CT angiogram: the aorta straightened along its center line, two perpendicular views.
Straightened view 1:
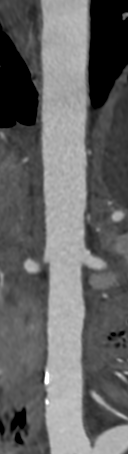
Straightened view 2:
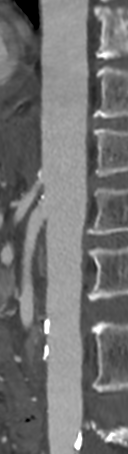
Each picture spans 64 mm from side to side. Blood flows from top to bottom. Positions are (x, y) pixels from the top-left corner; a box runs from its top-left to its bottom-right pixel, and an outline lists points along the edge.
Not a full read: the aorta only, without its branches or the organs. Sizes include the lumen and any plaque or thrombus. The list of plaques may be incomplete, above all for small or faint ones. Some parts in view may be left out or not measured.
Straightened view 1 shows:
Aorta from the descending thoracic part to the abdominal part outline (43, 0) (87, 2) (83, 75) (86, 78) (82, 103) (85, 154) (82, 244) (87, 259) (79, 264) (83, 315) (78, 361) (81, 367) (79, 410) (82, 431) (88, 441) (77, 453) (51, 453) (46, 416) (51, 271) (46, 256) (46, 167) (43, 157): not aneurysmal, dissected or narrowed, up to about 21 mm wide on this picture. Calcified plaque: (46, 380).
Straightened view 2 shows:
Aorta from the descending thoracic part to the abdominal part outline (42, 0) (85, 0) (86, 5) (85, 204) (79, 237) (77, 322) (81, 444) (74, 453) (50, 453) (49, 440) (45, 349) (50, 343) (44, 332) (50, 320) (48, 219) (43, 217) (46, 191) (40, 180) (44, 161): single lumen, without aneurysm or stenosis, up to about 22 mm wide on this picture. Calcified plaque: (46, 351); (47, 323); (77, 445).
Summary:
No aneurysm, dissection or stenosis here. Atherosclerosis, with aortic wall calcification.